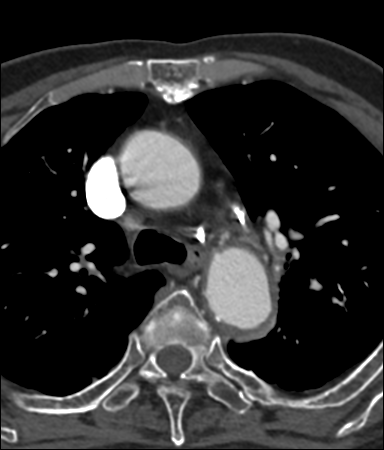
Axial CT angiogram image of the chest.
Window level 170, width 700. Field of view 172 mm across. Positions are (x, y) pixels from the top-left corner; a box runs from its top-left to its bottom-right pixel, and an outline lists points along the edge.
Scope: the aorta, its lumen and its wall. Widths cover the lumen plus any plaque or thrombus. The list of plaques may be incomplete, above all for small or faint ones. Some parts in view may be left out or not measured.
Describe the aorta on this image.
Ascending aorta outline (144, 132) (155, 132) (171, 138) (192, 157) (197, 168) (197, 188) (182, 203) (152, 206) (137, 200) (132, 188) (119, 175) (119, 159) (129, 143): no aneurysm, dissection or stenosis, about 34 mm across. Contrast-filled lumen: near 320 HU.
Descending aorta outline (230, 249) (237, 249) (253, 257) (275, 281) (276, 316) (272, 327) (256, 339) (236, 338) (225, 332) (213, 320) (212, 305) (206, 298) (210, 269) (215, 256): single lumen, without dissection or stenosis; this cut does not show the true width, about 30 mm wide, cut at a slant. Contrast-filled lumen: (242, 299), near 330 HU. Non-calcified wall material: outline (266, 273) (275, 281) (276, 316) (272, 327) (256, 339) (236, 338) (225, 332) (220, 327) (222, 321) (244, 329) (263, 321) (269, 313) (270, 299), along the left posterior wall, about 80 HU. Calcified plaque: (218, 318), on the right posterior side.